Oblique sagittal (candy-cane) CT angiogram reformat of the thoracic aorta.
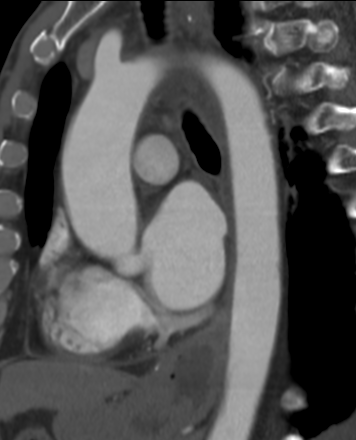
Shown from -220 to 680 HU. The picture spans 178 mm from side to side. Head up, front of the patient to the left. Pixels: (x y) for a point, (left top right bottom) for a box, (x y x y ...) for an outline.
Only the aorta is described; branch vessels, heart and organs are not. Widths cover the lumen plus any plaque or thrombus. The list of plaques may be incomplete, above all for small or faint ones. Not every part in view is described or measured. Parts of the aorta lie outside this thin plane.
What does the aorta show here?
Ascending aorta: (62 57 160 259)
- finding: no aneurysm, dissection or stenosis
- size: greatest width here about 34 mm
Aorta from the descending thoracic part to the diaphragm: outline (205 60 230 65 251 84 268 133 275 175 278 314 266 373 246 439 209 439 224 406 228 381 237 230 228 131 221 101 204 73)
- finding: not aneurysmal, dissected or narrowed
- size: greatest width here about 23 mm